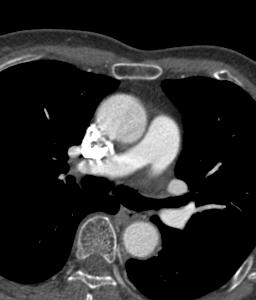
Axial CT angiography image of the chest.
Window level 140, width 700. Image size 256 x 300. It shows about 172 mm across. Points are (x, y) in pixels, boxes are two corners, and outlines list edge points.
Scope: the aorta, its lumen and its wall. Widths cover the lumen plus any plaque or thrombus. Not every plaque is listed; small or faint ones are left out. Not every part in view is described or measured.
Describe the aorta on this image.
Ascending aorta: outline (115, 95) (128, 95) (133, 97) (145, 112) (146, 123) (144, 130) (142, 134) (132, 142) (122, 142) (116, 139) (107, 140) (100, 135) (100, 132) (96, 128) (96, 118) (99, 108) (106, 100)
- finding: not aneurysmal, dissected or narrowed
- size: about 33 mm across
Descending aorta: outline (135, 222) (148, 223) (155, 229) (157, 234) (156, 244) (153, 249) (144, 256) (134, 255) (125, 248) (123, 234) (126, 228)
- finding: not aneurysmal, dissected or narrowed
- size: about 23 mm across